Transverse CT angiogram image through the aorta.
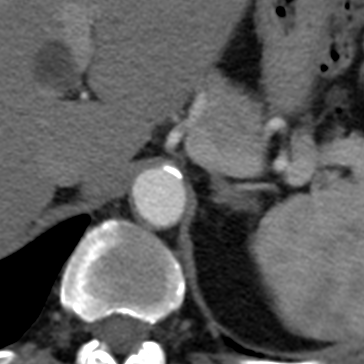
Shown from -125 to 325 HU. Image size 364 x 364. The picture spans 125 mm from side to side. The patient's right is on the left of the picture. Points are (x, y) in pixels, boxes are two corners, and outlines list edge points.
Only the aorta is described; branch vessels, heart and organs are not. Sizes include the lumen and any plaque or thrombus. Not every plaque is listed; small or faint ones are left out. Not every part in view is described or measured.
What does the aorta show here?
Aorta: (132, 166)-(186, 228)
- finding: not aneurysmal, dissected or narrowed
- size: 21 x 19 mm